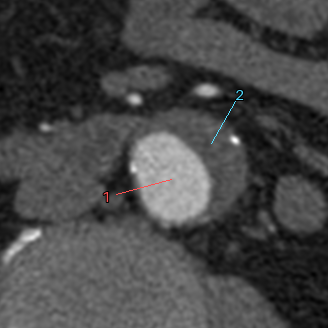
CT angiography of the abdomen, axial slice.
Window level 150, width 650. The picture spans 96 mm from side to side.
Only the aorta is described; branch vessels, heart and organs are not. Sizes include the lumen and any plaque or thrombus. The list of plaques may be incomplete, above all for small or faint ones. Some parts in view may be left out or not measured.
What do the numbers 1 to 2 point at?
1. Contrast-filled lumen of the abdominal aorta.
2. Non-calcified plaque or thrombus in the abdominal aorta.
Aneurysm of the abdominal aorta. Non-calcified plaque or thrombus.